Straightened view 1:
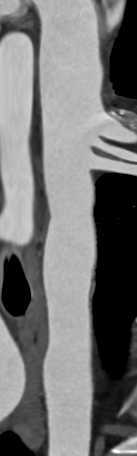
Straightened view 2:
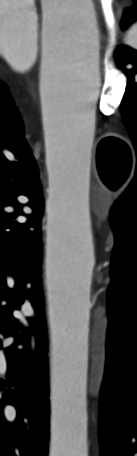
CT angiogram: the aorta straightened along its center line, two perpendicular views.
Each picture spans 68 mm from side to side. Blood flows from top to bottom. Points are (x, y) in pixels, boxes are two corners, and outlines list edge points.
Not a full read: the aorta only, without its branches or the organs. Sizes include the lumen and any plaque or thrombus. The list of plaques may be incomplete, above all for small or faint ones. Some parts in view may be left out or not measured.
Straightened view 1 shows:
Aorta from the ascending part to the descending thoracic part outline (30, 0) (94, 2) (102, 68) (99, 95) (103, 110) (114, 118) (101, 135) (101, 146) (91, 151) (98, 156) (100, 168) (89, 170) (95, 257) (88, 289) (92, 384) (87, 455) (49, 455) (43, 366) (50, 332) (43, 258) (51, 212) (40, 99) (42, 24): no aneurysm, dissection or stenosis, up to about 31 mm wide on this picture.
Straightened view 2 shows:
Aorta from the ascending part to the descending thoracic part (39, 0)-(101, 455): no aneurysm, dissection or stenosis, greatest width here about 30 mm.
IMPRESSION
No aneurysm, dissection or stenosis here.